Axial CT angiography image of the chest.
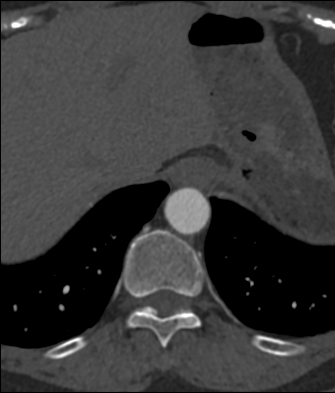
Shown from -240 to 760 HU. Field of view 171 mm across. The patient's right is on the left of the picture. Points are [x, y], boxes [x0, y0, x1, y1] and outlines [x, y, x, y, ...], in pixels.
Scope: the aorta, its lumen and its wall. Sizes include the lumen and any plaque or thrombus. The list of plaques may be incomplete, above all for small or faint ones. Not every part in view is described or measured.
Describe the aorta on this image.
Descending aorta: outline [182, 189, 197, 190, 205, 198, 209, 207, 209, 215, 205, 224, 198, 231, 179, 232, 165, 214, 168, 198]
- finding: single lumen, without aneurysm or stenosis
- size: 23 x 22 mm
- contrast-filled lumen: about 380 HU